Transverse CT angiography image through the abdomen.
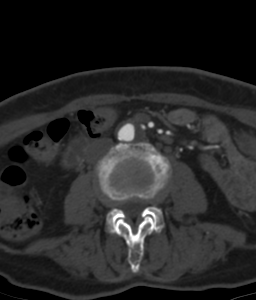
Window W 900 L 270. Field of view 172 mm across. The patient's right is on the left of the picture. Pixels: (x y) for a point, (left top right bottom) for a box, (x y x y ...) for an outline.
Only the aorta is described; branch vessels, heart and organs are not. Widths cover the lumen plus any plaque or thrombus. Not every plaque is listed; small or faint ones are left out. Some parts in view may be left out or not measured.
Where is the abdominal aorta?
(117 123 142 141).
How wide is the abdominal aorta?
Short axis about 13 mm (oblique cut).
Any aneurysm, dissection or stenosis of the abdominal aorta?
Single lumen, without aneurysm or stenosis.
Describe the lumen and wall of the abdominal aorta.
Contrast-filled lumen: outline (127 123 132 124 134 127 133 138 129 141 125 141 117 135 118 131), near 480 HU. Non-calcified wall material: (138 133), on the left side.